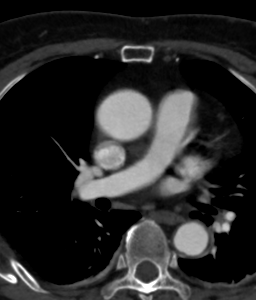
Axial CT angiogram image of the chest.
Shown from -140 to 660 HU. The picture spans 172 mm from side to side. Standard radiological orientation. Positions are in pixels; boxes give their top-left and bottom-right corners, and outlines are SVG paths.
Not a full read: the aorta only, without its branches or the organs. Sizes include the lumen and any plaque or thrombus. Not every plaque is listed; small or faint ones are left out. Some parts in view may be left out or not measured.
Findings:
Descending aorta x1=174 y1=223 x2=207 y2=254: not aneurysmal, dissected or narrowed, diameter about 22 mm.
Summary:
No aneurysm, dissection or stenosis here.